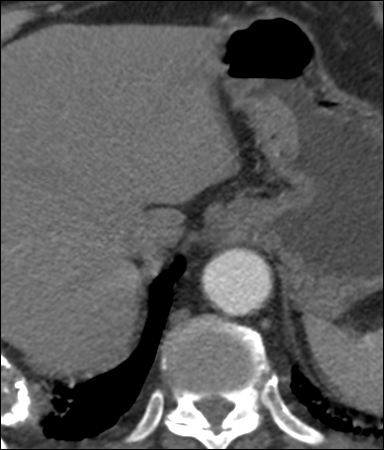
CT angiography of the aorta, axial slice.
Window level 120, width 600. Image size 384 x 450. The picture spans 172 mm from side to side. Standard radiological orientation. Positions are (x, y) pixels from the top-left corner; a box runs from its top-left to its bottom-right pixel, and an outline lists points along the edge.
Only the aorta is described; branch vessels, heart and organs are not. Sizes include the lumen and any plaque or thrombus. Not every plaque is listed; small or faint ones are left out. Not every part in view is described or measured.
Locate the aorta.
Outline (233, 249) (242, 249) (257, 255) (269, 273) (267, 295) (257, 308) (251, 308) (243, 314) (230, 314) (224, 311) (204, 290) (206, 267) (215, 258).
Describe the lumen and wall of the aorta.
Contrast-filled lumen: near 250 HU.
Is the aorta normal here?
No aneurysm, dissection or stenosis.
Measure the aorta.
30 x 29 mm.